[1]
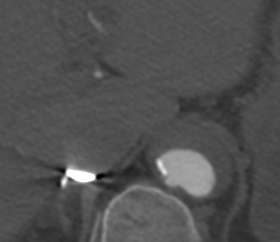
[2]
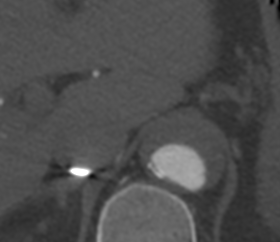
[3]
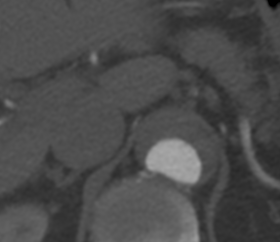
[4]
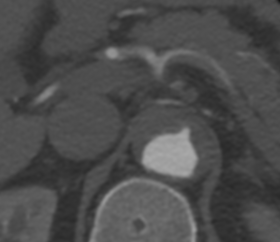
Consecutive axial CT angiography images running from head to feet.
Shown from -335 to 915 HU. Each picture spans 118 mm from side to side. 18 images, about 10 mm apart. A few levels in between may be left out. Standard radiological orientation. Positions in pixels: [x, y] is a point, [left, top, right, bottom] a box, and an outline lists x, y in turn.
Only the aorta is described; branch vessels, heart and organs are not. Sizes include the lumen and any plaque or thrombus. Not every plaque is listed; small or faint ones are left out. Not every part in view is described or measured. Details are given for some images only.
Image 1. Aorta outline [176, 126, 189, 127, 218, 140, 228, 150, 234, 165, 234, 175, 230, 179, 216, 180, 204, 196, 194, 196, 183, 188, 167, 185, 162, 180, 162, 173, 157, 165, 156, 137]: non-enhancing wall thickening beside the lumen, measuring 34 by 27 mm. Lumen: [191, 171], on the posterior side, taking 45% of the vessel's area. Wall thickening: [196, 141], on the left anterior side. Wall calcification: [160, 164], along the right wall.
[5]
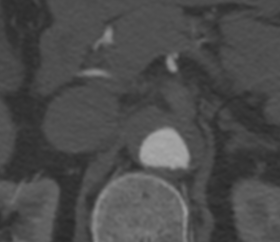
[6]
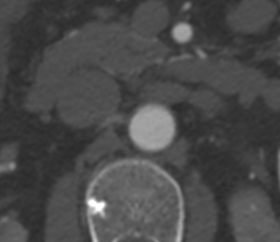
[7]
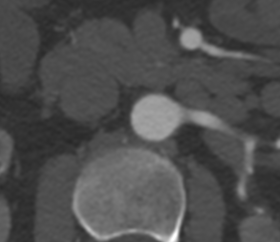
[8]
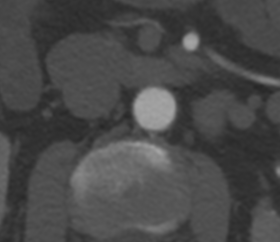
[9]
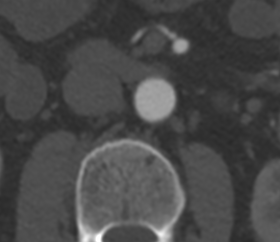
Image 5. Aorta outline [159, 113, 182, 118, 201, 142, 206, 156, 202, 160, 189, 161, 183, 168, 145, 166, 140, 161, 137, 150, 127, 142, 127, 136, 142, 118]: non-enhancing wall thickening beside the lumen, 32 x 23 mm. Lumen: [163, 148], on the posterior side, taking 50% of the vessel's area. Wall thickening: [150, 123], along the anterior wall.
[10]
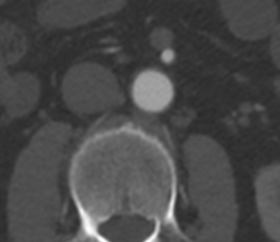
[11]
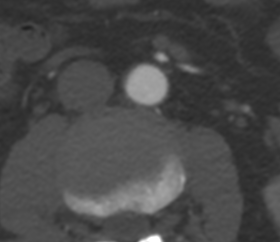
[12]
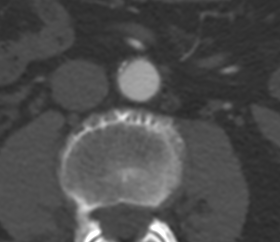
Image 11. Abdominal aorta outline [142, 64, 156, 67, 166, 78, 166, 93, 157, 103, 140, 104, 126, 91, 127, 77]: not aneurysmal, dissected or narrowed, about 17 mm across.
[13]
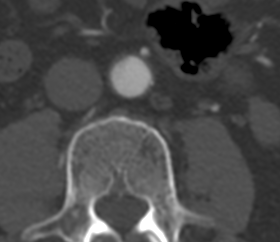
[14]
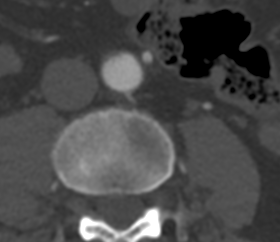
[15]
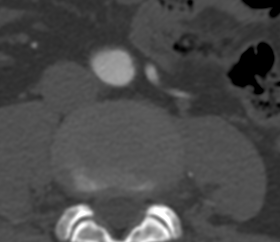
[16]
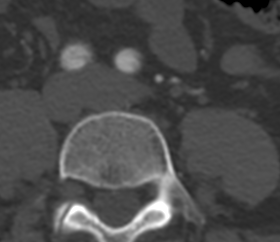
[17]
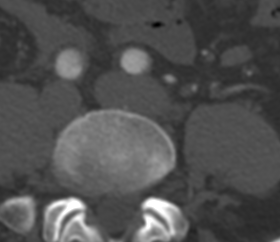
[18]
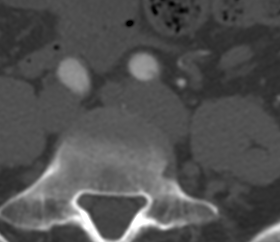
Image 15. Abdominal aorta outline [107, 50, 124, 51, 131, 59, 133, 77, 126, 84, 109, 84, 92, 69, 92, 60, 101, 51]: single lumen, without aneurysm or stenosis, measuring 18 by 15 mm.
IMPRESSION
Non-enhancing wall thickening of the aorta, seen from images 1 to 5. Calcified plaque.